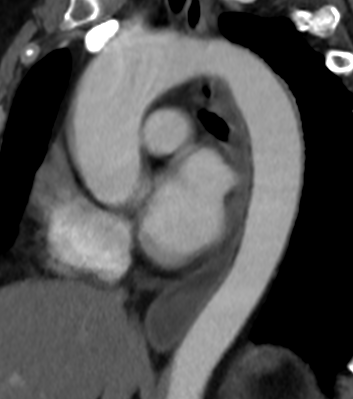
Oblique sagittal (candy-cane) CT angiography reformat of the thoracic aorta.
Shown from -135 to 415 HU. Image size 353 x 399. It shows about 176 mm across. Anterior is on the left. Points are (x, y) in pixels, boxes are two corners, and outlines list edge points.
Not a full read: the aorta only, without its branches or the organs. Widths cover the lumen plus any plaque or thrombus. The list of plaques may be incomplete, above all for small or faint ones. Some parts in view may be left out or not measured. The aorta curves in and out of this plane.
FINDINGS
Aorta from the ascending part to the descending thoracic part outline (118, 28) (176, 31) (251, 53) (277, 79) (297, 121) (300, 182) (285, 242) (199, 398) (165, 398) (168, 378) (190, 326) (239, 252) (253, 188) (250, 135) (227, 84) (200, 74) (168, 87) (142, 112) (143, 180) (82, 180) (66, 129) (68, 114) (74, 89): borderline in width in the ascending part, below aneurysm size; no dissection or stenosis, greatest width here about 37 mm. Non-calcified plaque or thrombus: (82, 176).
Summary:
Borderline calibre of the ascending aorta. Atherosclerosis, with non-calcified plaque or thrombus.